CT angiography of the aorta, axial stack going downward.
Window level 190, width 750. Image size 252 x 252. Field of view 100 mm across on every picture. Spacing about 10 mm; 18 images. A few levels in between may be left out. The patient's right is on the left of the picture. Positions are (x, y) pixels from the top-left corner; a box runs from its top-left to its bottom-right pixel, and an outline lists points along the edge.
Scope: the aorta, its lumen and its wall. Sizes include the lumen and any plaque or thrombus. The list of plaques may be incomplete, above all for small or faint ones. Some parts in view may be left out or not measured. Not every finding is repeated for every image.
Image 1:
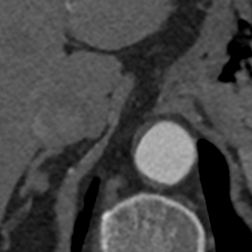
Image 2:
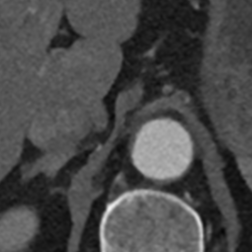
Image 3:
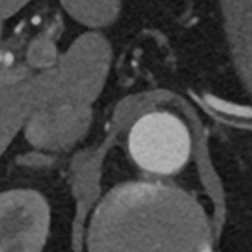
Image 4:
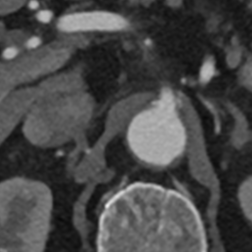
Image 2. Aorta outline (154, 120) (175, 122) (187, 134) (190, 159) (178, 175) (147, 175) (134, 163) (137, 137): not aneurysmal, dissected or narrowed, measuring 23 by 23 mm.
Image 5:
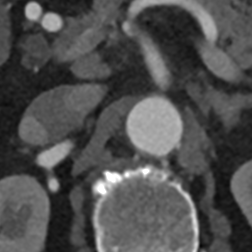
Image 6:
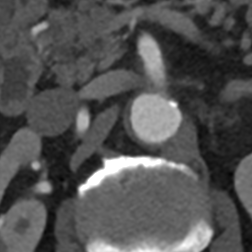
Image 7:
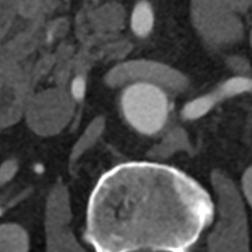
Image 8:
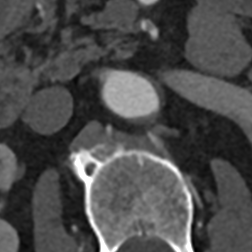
Image 5. Aorta outline (147, 98) (165, 100) (180, 119) (178, 141) (166, 153) (151, 153) (139, 148) (130, 137) (130, 112): not aneurysmal, dissected or narrowed, 23 x 21 mm.
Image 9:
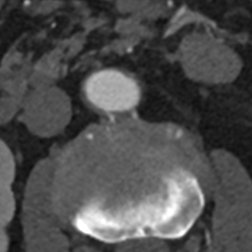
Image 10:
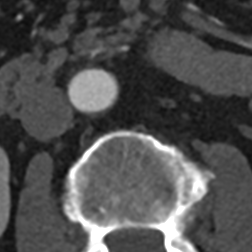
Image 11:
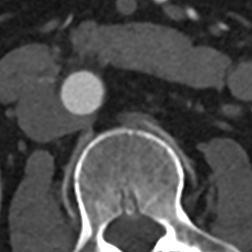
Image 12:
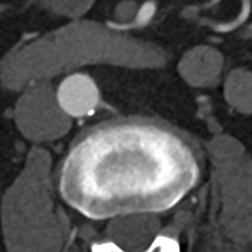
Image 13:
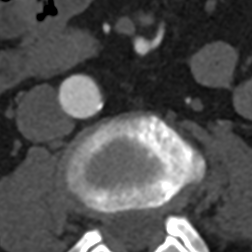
Image 10. Abdominal aorta outline (85, 71) (102, 71) (114, 81) (114, 95) (107, 106) (80, 109) (73, 104) (69, 87): not aneurysmal, dissected or narrowed, measuring 19 by 16 mm.
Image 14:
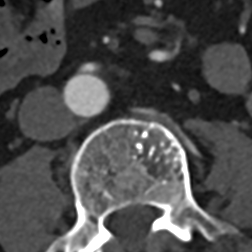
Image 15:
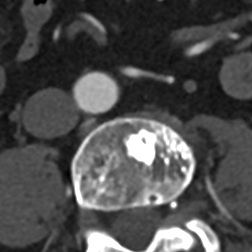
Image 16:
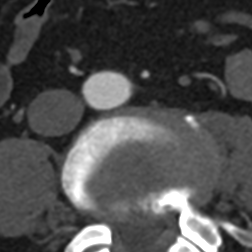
Image 16. Abdominal aorta outline (100, 73) (114, 73) (128, 82) (129, 94) (122, 102) (111, 107) (95, 107) (86, 98) (85, 83): no aneurysm, dissection or stenosis, short axis about 14 mm (oblique cut).
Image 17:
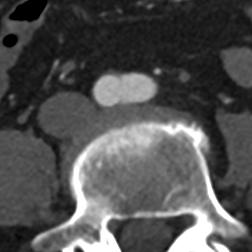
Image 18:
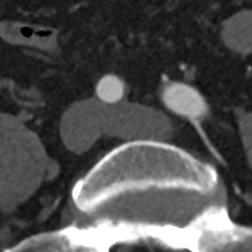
Image 17. Abdominal aorta outline (125, 75) (146, 76) (153, 83) (153, 93) (142, 101) (117, 101) (112, 104) (104, 104) (96, 98) (95, 86) (102, 78) (120, 78): not aneurysmal, dissected or narrowed, at or near the bifurcation, short axis about 11 mm.
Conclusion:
No aneurysm, dissection or stenosis on these images. Atherosclerosis, with aortic wall calcification.